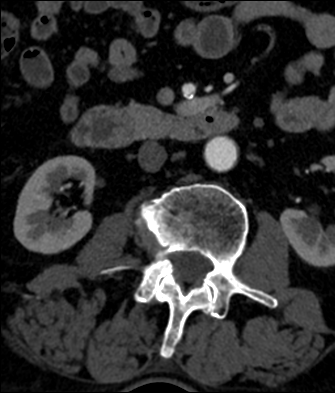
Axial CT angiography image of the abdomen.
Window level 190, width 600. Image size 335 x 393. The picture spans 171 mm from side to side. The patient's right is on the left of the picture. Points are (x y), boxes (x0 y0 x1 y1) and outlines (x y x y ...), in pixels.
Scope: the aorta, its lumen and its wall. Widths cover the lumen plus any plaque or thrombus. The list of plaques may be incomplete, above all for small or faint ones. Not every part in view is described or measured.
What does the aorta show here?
Abdominal aorta: (206 136 236 169)
- finding: no aneurysm, dissection or stenosis
- size: about 17 mm across
- lumen: about 310 HU